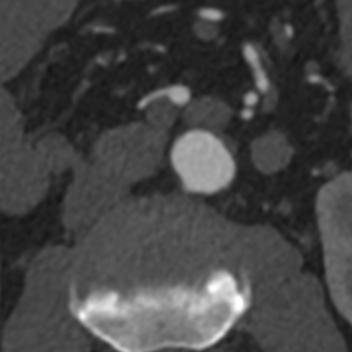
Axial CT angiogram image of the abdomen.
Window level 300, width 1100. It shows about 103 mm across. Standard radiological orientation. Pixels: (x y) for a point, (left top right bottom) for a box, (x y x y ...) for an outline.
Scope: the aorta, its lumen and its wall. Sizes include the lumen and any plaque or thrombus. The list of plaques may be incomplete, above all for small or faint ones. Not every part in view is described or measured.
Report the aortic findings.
[{"segment": "abdominal aorta", "location": "outline (186 132 210 132 233 159 233 176 212 193 188 190 174 169 172 148)", "finding": "no aneurysm, dissection or stenosis", "size": "20 x 16 mm", "patent lumen": "about 440 HU"}]